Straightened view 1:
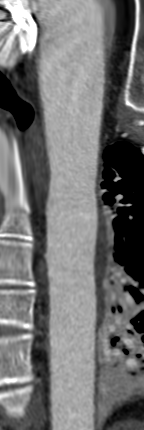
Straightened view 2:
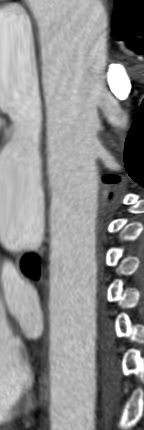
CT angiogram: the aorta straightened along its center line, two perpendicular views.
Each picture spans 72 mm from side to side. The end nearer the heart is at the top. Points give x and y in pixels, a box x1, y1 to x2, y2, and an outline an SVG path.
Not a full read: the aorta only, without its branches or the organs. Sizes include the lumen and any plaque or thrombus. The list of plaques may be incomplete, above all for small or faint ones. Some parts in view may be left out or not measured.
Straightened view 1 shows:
[{"segment": "aorta from the ascending part to the descending thoracic part", "location": "x1=34 y1=0 x2=105 y2=429", "finding": "no aneurysm, dissection or stenosis", "size": "greatest width here about 31 mm"}]
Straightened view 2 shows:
[{"segment": "aorta from the ascending part to the descending thoracic part", "location": "outline M29 0H107L103 3L107 50L101 74L104 89L115 100L95 114L99 125L95 138L107 155L93 159L97 272L91 429H52L49 248L54 191L43 46Z", "finding": "no aneurysm, dissection or stenosis", "size": "greatest width here about 32 mm"}]
Impression:
No aneurysm, dissection or stenosis here.